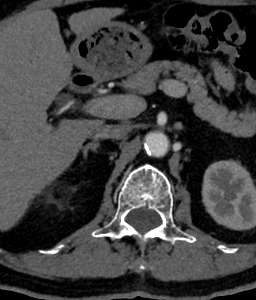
Transverse CT angiography image through the abdomen.
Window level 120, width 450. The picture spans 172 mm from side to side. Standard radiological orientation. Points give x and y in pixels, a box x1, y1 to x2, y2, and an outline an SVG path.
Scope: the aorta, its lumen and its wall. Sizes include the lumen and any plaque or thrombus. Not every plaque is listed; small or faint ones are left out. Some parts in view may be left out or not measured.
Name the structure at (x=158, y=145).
Contrast-filled lumen of the abdominal aorta.
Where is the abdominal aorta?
x1=144 y1=128 x2=168 y2=154.
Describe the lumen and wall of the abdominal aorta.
Contrast-filled lumen: (x=158, y=145). Non-calcified plaque or thrombus: outline M152 128H159L162 130L167 135L168 139L167 140L161 133L148 134L147 133Z, along the anterior wall. Calcified plaque: (x=148, y=151), on the right posterior side.
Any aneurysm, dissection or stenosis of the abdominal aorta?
No aneurysm, dissection or stenosis.
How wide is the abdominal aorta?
19 x 16 mm.